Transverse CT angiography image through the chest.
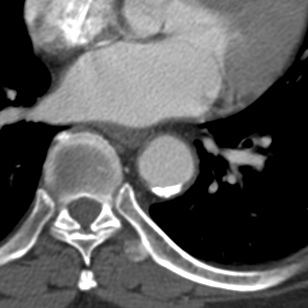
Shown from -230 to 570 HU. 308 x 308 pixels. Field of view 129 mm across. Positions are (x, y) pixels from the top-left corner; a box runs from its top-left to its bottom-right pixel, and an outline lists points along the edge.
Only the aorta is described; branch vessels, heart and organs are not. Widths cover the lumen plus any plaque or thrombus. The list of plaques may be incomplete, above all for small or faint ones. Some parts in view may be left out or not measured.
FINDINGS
Descending aorta (135, 134)-(197, 197): single lumen, without aneurysm or stenosis, 27 x 26 mm. Lumen: outline (161, 137) (179, 140) (189, 149) (193, 170) (186, 183) (182, 181) (170, 186) (158, 186) (148, 185) (143, 181) (138, 169) (141, 152) (153, 140). Wall calcification: (171, 190), on the posterior side.
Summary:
No aneurysm, dissection or stenosis here. Atherosclerosis, with aortic wall calcification.